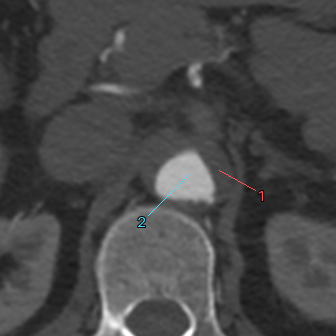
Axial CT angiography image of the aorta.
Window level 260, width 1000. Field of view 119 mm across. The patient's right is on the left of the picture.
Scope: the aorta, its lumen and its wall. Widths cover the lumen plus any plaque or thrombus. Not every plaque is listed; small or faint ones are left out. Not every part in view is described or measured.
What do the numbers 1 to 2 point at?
1. Wall thickening in the aorta.
2. Patent lumen of the aorta.
Non-enhancing wall thickening of the aorta.